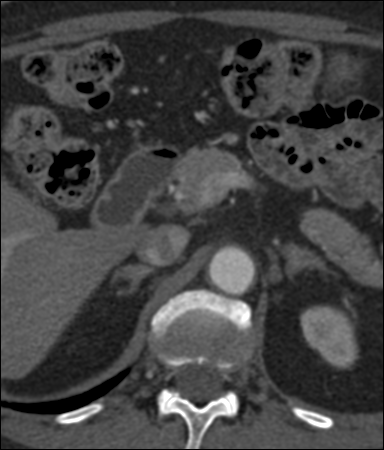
Transverse CT angiogram image through the aorta.
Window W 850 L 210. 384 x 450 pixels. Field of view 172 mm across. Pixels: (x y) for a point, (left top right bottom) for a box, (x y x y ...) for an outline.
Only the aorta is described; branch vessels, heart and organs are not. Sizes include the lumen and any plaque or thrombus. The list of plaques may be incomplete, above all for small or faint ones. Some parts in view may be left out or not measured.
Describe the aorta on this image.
Aorta (207 246 257 294): single lumen, without aneurysm or stenosis, 22 x 22 mm.